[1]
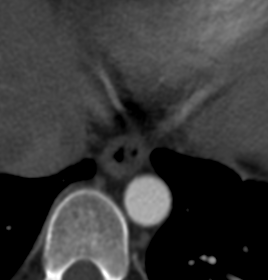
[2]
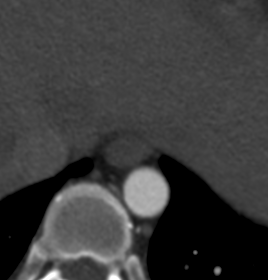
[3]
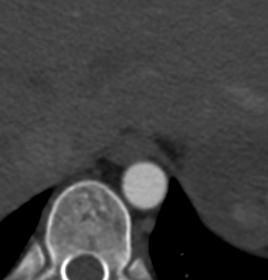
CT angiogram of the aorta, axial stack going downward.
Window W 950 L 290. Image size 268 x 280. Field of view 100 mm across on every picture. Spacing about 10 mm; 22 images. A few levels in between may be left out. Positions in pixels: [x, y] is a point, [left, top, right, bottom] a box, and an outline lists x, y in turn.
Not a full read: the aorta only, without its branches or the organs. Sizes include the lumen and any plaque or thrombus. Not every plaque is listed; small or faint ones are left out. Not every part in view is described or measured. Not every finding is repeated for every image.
Image 2. Aorta [123, 169, 167, 216]: unremarkable, about 17 mm across.
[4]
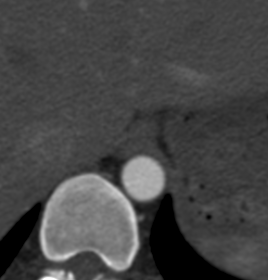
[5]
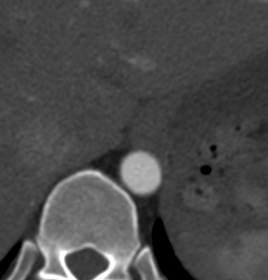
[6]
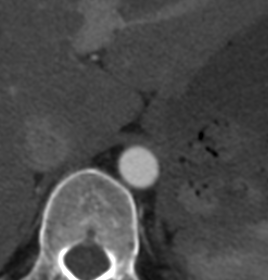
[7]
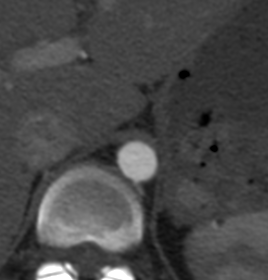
Image 6. Aorta [120, 147, 158, 186]: normal, measuring 16 by 14 mm.
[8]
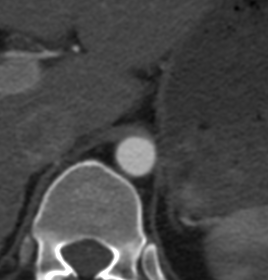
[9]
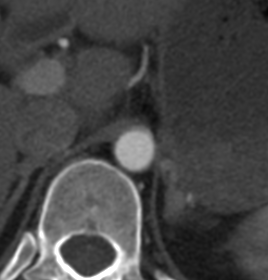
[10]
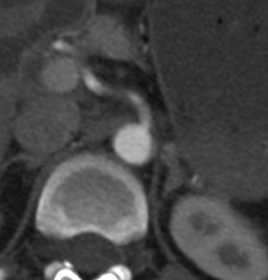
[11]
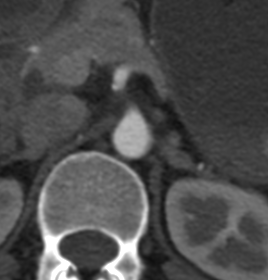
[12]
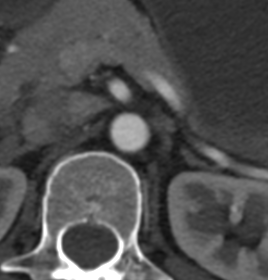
Image 12. Abdominal aorta [111, 115, 147, 150]: unremarkable, about 14 mm across.
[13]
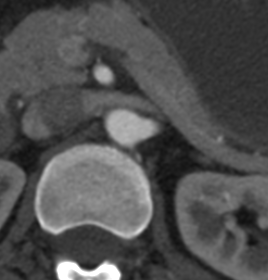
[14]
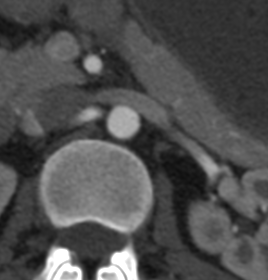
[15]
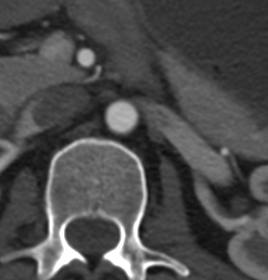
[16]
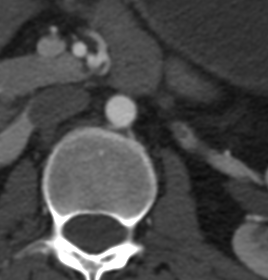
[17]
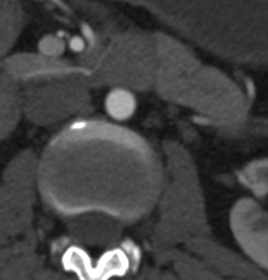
Image 14. Abdominal aorta [107, 106, 138, 137]: normal, about 12 mm across.
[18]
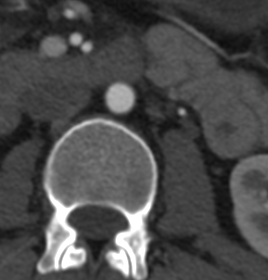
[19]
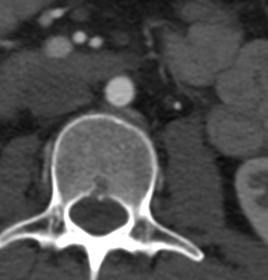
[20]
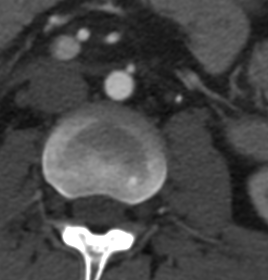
Image 18. Abdominal aorta [107, 84, 133, 112]: normal, 11 x 10 mm.
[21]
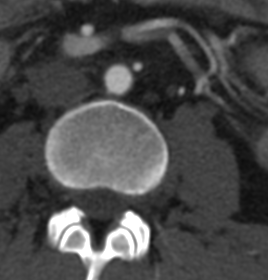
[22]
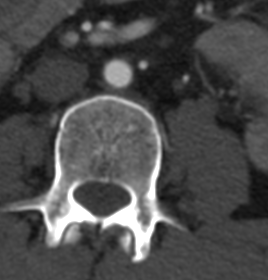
Image 22. Abdominal aorta [105, 61, 129, 87]: unremarkable, 10 x 9 mm.
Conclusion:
Normal aorta on these images.